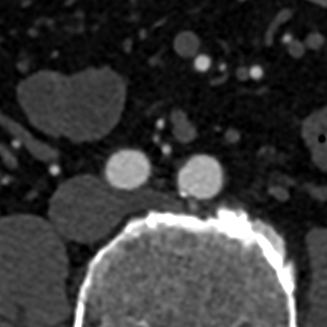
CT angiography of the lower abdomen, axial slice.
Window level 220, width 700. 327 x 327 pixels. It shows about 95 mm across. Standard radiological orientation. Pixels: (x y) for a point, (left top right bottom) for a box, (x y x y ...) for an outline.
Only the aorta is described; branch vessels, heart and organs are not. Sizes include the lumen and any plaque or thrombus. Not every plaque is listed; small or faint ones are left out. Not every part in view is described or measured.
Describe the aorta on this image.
Left iliac artery: outline (196 157 209 157 219 167 219 184 209 196 184 193 179 188 179 174)
- finding: no aneurysm, dissection or stenosis
- size: short axis about 11 mm (oblique cut)